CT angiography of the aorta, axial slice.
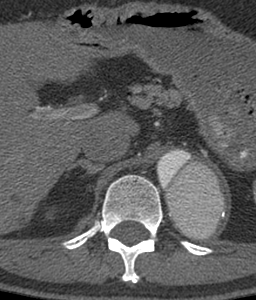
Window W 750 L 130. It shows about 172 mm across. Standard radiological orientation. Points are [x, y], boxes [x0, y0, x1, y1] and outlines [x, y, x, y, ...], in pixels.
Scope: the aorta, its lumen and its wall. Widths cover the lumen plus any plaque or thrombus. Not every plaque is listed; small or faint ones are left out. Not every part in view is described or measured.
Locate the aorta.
[156, 148, 229, 242].
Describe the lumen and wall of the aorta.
True lumen: outline [176, 149, 189, 153, 190, 158, 186, 160, 187, 161, 178, 169, 174, 177, 165, 185, 159, 181, 157, 173, 158, 161, 160, 159, 162, 160, 162, 157, 166, 153], on the right anterior side. False lumen: outline [191, 162, 194, 166, 204, 165, 205, 171, 215, 177, 217, 183, 212, 187, 217, 188, 223, 198, 214, 231, 202, 239, 185, 235, 180, 229, 183, 225, 169, 212, 171, 200, 166, 196, 171, 192, 168, 189, 174, 184, 174, 178], on the posterior side, near 190 HU. Non-calcified wall material: outline [184, 148, 203, 155, 214, 165, 228, 195, 229, 211, 226, 224, 215, 238, 206, 242, 194, 242, 184, 237, 207, 239, 215, 231, 216, 226, 222, 224, 226, 205, 217, 184, 217, 176, 199, 159, 192, 162, 191, 154], on the left side. Calcified plaque: [223, 214], on the left posterior side.
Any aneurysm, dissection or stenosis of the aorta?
Dissection, with two lumens.
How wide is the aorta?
About 43 mm wide, cut at a slant.